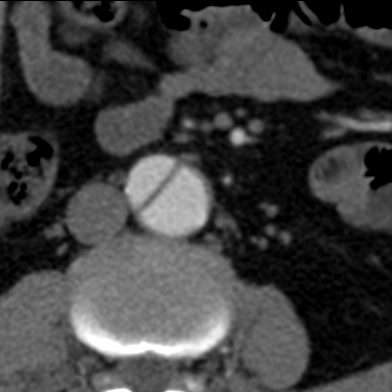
Transverse CT angiogram image through the abdomen.
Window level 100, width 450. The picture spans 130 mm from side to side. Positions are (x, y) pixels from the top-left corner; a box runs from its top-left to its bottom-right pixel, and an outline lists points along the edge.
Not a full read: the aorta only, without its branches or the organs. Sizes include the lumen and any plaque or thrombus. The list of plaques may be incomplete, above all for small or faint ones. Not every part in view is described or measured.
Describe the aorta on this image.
Abdominal aorta (126, 156)-(206, 234): dissection, with two lumens, 30 x 23 mm. True lumen: outline (149, 156) (168, 156) (174, 160) (174, 167) (142, 205) (135, 208) (128, 175), along the right anterior wall. False lumen: (179, 207), on the left posterior side, near 190 HU.